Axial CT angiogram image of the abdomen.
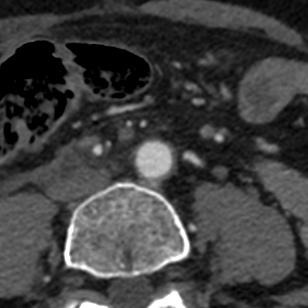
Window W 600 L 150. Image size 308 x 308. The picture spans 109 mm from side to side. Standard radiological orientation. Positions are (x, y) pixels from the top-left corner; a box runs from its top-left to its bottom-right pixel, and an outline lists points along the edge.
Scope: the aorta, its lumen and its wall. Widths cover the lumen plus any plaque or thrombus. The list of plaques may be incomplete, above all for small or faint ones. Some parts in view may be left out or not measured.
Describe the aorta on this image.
Abdominal aorta: (138, 143)-(171, 176)
- finding: single lumen, without aneurysm or stenosis
- size: measuring 13 by 12 mm